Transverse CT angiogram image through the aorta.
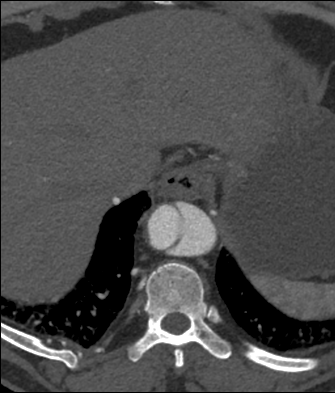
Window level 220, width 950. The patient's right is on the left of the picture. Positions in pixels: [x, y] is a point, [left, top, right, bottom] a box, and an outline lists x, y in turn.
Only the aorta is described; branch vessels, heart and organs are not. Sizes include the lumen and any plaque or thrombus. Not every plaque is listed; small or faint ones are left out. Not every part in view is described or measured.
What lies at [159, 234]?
True lumen of the aorta.
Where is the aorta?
[148, 202, 215, 256].
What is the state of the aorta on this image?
Dissection.
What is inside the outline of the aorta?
True lumen: outline [163, 204, 170, 204, 175, 211, 178, 220, 178, 231, 175, 239, 167, 249, 157, 249, 149, 242, 151, 239, 148, 233, 148, 220, 159, 206], on the right side, near 390 HU. False lumen: [196, 239], on the left side, near 370 HU.